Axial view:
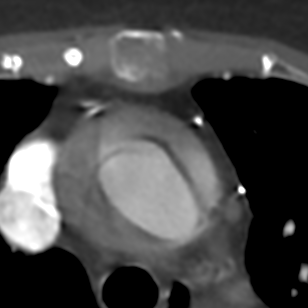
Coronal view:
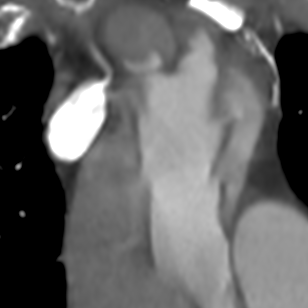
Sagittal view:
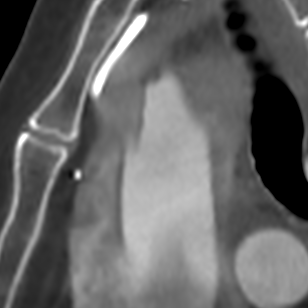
Enlarged CT angiography views of one spot on the aorta in three planes.
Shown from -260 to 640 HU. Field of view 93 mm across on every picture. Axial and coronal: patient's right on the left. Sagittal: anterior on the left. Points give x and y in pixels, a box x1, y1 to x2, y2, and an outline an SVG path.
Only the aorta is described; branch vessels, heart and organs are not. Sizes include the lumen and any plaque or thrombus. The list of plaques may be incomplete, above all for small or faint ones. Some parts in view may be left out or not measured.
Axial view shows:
Ascending aorta x1=53 y1=108 x2=206 y2=255: dissection, diameter about 45 mm. True lumen: outline M136 142L159 149L193 196L197 207L196 230L185 241L161 237L134 223L104 189L100 178L102 163L112 155L132 151Z, on the left posterior side. False lumen: (x=87, y=200), about 110 HU.
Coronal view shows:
Ascending aorta x1=72 y1=48 x2=265 y2=201: dissection, with two lumens, up to about 38 mm wide on this picture. True lumen: (x=179, y=146). False lumen: (x=114, y=173); (x=232, y=111).
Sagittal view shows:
Ascending aorta x1=78 y1=58 x2=257 y2=207: part of a dissection that this cut does not show well, only partly in this plane. True lumen: (x=168, y=166). False lumen: (x=120, y=130); (x=212, y=105).
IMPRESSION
Dissection of the ascending aorta. The ascending aorta is involved: Stanford type A.